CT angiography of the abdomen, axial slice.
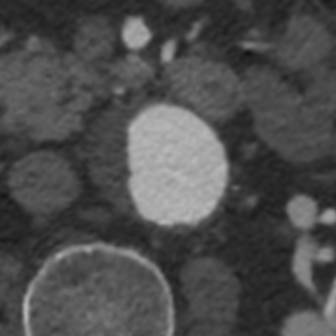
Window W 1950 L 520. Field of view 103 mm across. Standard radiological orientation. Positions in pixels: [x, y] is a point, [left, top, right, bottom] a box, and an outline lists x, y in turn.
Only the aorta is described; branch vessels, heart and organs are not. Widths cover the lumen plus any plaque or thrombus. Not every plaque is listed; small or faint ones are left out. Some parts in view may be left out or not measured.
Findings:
Abdominal aorta [88, 104, 228, 226]: aneurysmal, measuring 44 by 36 mm. Patent lumen: [177, 167], on the left side, near 840 HU. Non-calcified plaque or thrombus: outline [113, 113, 133, 116, 125, 128, 127, 191, 132, 208, 119, 206, 104, 195, 88, 161, 91, 130], along the right wall.
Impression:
Aneurysm of the abdominal aorta. Non-calcified plaque or thrombus.